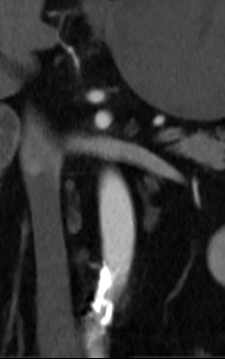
Coronal CT angiography reformat of the abdominal aorta.
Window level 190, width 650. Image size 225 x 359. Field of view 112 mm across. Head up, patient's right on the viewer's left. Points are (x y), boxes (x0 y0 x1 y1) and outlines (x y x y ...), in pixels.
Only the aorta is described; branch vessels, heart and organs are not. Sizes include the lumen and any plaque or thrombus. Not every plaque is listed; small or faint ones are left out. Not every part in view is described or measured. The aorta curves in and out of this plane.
Aorta:
Abdominal aorta outline (106 176 117 176 128 194 132 210 133 242 125 280 113 296 113 312 109 327 103 333 96 333 86 322 91 318 89 312 95 301 98 274 103 263 101 191 103 179): single lumen, without aneurysm or stenosis, cut off-center by this plane. Patent lumen: (117 227), about 310 HU. Calcified plaque: (103 284).
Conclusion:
No aneurysm, dissection or stenosis here. Atherosclerosis, with aortic wall calcification.